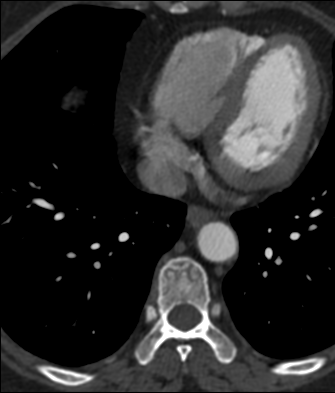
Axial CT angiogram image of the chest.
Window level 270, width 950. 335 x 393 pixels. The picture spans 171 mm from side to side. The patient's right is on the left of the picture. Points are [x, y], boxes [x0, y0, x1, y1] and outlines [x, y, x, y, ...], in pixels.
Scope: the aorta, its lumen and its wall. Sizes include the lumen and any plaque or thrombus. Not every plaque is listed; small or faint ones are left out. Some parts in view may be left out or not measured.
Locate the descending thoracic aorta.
[198, 223, 236, 261].
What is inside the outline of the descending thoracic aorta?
Patent lumen: about 410 HU.
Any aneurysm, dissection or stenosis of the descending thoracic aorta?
Unremarkable.
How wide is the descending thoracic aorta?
Measuring 22 by 20 mm.